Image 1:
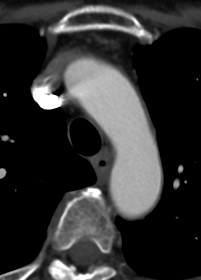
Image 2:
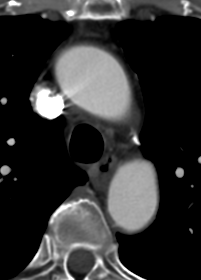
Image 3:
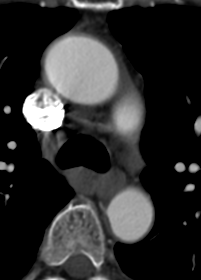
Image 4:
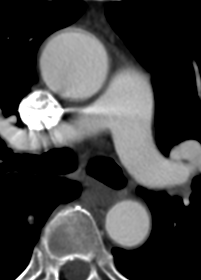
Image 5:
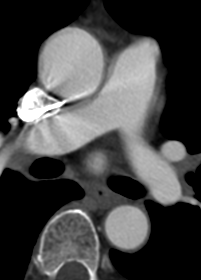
Consecutive axial CT angiography images running from head to feet.
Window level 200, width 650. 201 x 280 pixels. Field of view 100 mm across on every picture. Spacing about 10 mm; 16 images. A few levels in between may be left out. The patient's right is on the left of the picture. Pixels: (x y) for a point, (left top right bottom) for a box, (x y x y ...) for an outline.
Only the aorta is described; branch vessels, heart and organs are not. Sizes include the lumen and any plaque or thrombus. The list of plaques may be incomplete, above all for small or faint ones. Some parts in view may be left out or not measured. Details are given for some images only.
Image 4. Ascending aorta (42 33 106 97): not aneurysmal, dissected or narrowed, 33 x 32 mm. Descending thoracic aorta (107 201 147 245): single lumen, without aneurysm or stenosis, diameter about 21 mm.
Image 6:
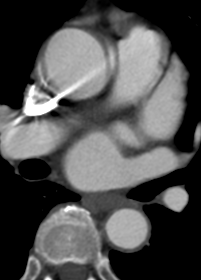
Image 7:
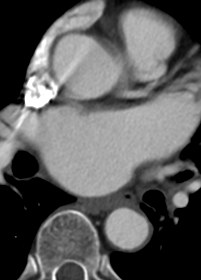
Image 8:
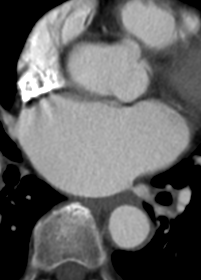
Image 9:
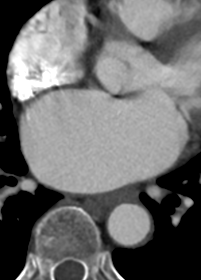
Image 7. Descending thoracic aorta (107 209 146 247): no aneurysm, dissection or stenosis, about 20 mm across.
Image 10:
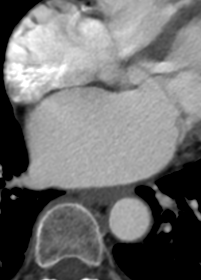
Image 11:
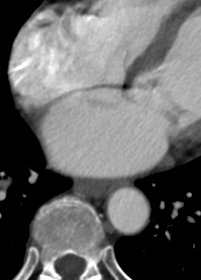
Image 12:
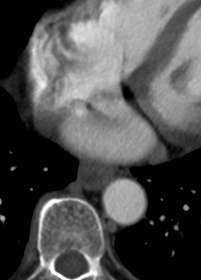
Image 11. Descending thoracic aorta (109 189 145 231): no aneurysm, dissection or stenosis, 22 x 18 mm.
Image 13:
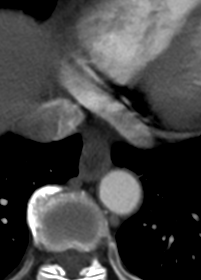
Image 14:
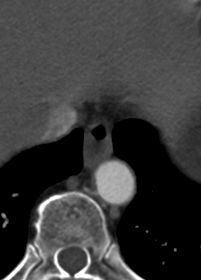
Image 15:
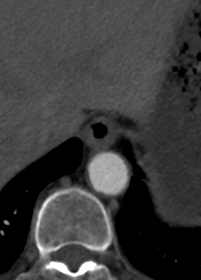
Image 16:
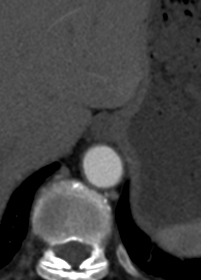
Image 16. Aorta (85 147 120 185): single lumen, without aneurysm or stenosis, 20 x 18 mm.
Conclusion:
No dissection or stenosis on these images. Atherosclerosis, with non-calcified plaque or thrombus.